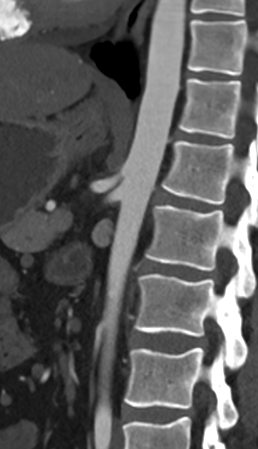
Sagittal CT angiogram reformat of the abdominal aorta.
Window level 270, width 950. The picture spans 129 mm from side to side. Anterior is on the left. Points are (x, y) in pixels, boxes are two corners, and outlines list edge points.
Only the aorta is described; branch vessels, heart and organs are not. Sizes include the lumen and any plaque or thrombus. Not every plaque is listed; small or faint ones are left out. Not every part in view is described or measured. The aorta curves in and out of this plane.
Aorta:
Aorta from the descending thoracic part to the abdominal part outline (160, 0) (184, 0) (178, 90) (172, 104) (162, 158) (115, 301) (117, 311) (113, 328) (101, 328) (108, 310) (110, 258) (121, 211) (121, 202) (114, 192) (121, 183) (120, 172) (136, 136) (147, 86) (152, 25): unremarkable, up to about 17 mm wide on this picture.
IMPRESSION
Normal aorta here.